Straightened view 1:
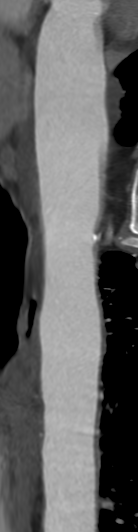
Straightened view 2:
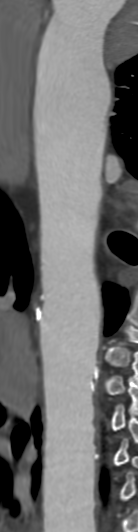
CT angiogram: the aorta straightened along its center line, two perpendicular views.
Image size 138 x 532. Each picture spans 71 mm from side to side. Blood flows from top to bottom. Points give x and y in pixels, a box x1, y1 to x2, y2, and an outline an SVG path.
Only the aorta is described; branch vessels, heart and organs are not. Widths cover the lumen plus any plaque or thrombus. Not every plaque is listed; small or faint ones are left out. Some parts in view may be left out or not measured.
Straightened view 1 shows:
Aorta from the ascending part to the descending thoracic part x1=34 y1=0 x2=107 y2=531: slightly wide in the ascending part (borderline), with no dissection or stenosis, up to about 37 mm wide on this picture. Calcified plaque: (x=95, y=237).
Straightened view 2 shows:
Aorta from the ascending part to the descending thoracic part x1=33 y1=0 x2=110 y2=531: borderline calibre in the ascending part; not dissected or narrowed, greatest width here about 38 mm. Calcified plaque: (x=38, y=314); (x=96, y=374); (x=96, y=456).
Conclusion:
Borderline calibre of the ascending aorta. Atherosclerosis, with aortic wall calcification.